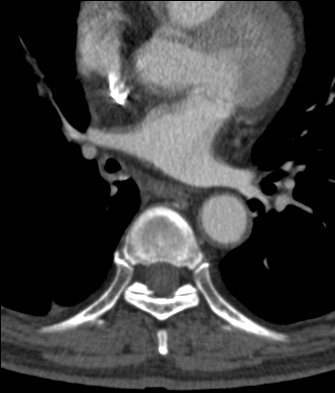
Axial CT angiography image of the chest.
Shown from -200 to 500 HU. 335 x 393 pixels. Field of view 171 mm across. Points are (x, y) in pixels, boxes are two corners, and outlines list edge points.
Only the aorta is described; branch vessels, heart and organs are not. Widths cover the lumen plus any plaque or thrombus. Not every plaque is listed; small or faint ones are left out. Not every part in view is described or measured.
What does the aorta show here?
Proximal ascending aorta outline (162, 41) (175, 42) (180, 50) (190, 73) (190, 80) (186, 84) (162, 85) (147, 80) (141, 74) (138, 57): not aneurysmal, dissected or narrowed, measuring 27 by 22 mm. Lumen: near 250 HU.
Descending thoracic aorta outline (219, 194) (235, 195) (247, 205) (251, 212) (251, 232) (235, 248) (211, 247) (198, 232) (199, 208) (207, 199): not aneurysmal, dissected or narrowed, 29 x 29 mm. Lumen: outline (218, 195) (234, 197) (244, 207) (244, 231) (239, 239) (232, 243) (230, 241) (225, 244) (214, 240) (203, 227) (200, 214) (204, 203). Non-calcified plaque or thrombus: outline (243, 202) (249, 208) (252, 216) (251, 232) (247, 238) (237, 247) (230, 249) (214, 248) (207, 244) (199, 235) (197, 216) (201, 216) (203, 229) (214, 241) (225, 245) (230, 242) (232, 244) (239, 241) (245, 231) (246, 211), on the posterior side, about 30 HU.